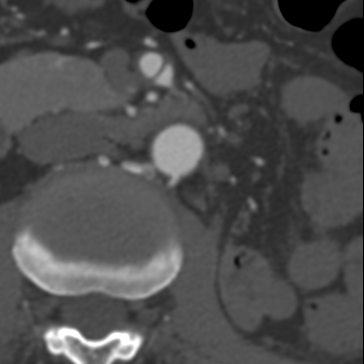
CT angiogram of the abdomen, axial slice.
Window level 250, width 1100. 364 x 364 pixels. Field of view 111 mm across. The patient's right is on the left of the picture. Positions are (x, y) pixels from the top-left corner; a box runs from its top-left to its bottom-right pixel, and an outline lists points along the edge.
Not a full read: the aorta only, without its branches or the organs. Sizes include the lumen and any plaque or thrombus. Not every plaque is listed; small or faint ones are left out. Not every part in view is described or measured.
Findings:
Abdominal aorta outline (175, 124) (193, 128) (202, 142) (198, 162) (182, 176) (169, 176) (153, 165) (155, 138): unremarkable, 17 x 15 mm. Patent lumen: about 410 HU.
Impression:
Normal aorta here.